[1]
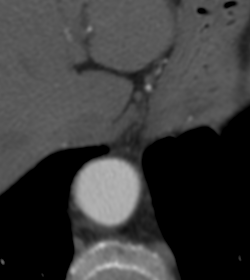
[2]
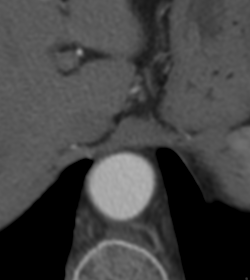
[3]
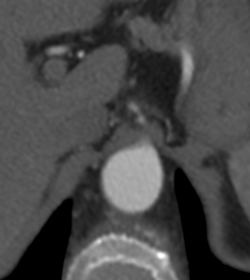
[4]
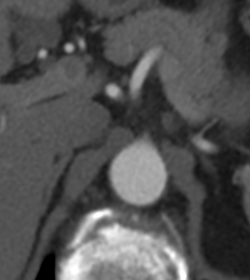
CT angiogram of the aorta, axial stack going downward.
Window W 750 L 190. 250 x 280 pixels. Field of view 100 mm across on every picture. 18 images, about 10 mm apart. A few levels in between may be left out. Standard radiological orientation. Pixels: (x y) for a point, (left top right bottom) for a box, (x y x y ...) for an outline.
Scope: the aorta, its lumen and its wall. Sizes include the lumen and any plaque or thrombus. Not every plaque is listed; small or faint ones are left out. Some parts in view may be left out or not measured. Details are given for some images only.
Image 4. Aorta (112 144 163 202): single lumen, without aneurysm or stenosis, 24 x 21 mm.
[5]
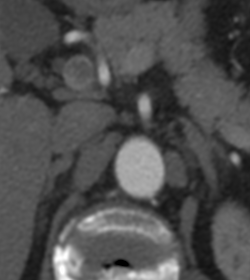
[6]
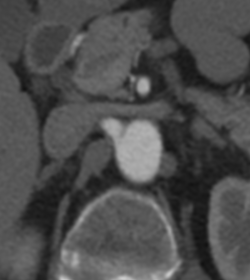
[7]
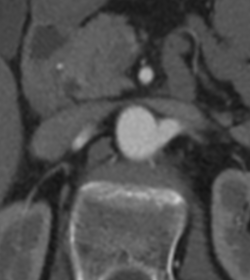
Image 7. Aorta (117 107 160 157): single lumen, without aneurysm or stenosis, short axis about 17 mm (oblique cut).
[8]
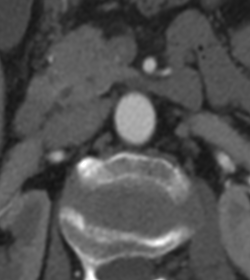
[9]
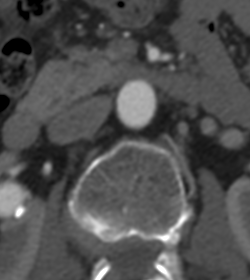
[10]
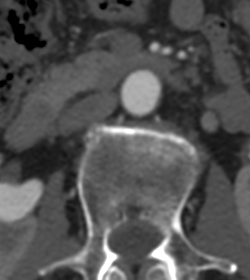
Image 9. Abdominal aorta (117 82 153 125): no aneurysm, dissection or stenosis, 18 x 15 mm.
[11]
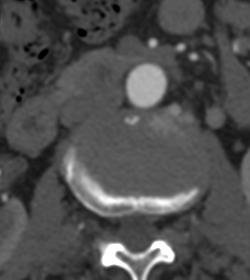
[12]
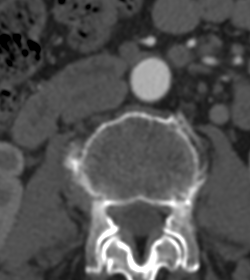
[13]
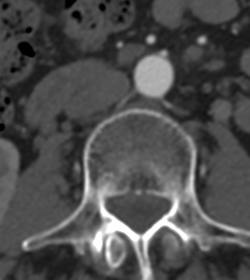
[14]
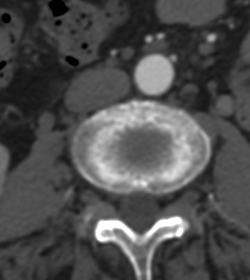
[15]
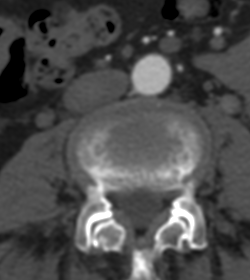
Image 12. Abdominal aorta (133 59 168 98): no aneurysm, dissection or stenosis, diameter about 15 mm.
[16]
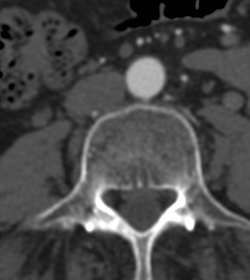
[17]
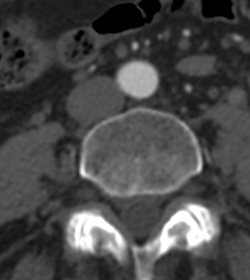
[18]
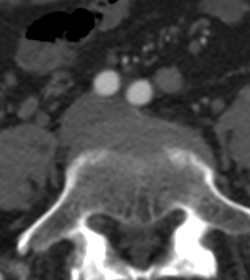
Image 17. Abdominal aorta (119 62 155 96): not aneurysmal, dissected or narrowed, 15 x 14 mm.
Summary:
No aneurysm, dissection or stenosis on these images.